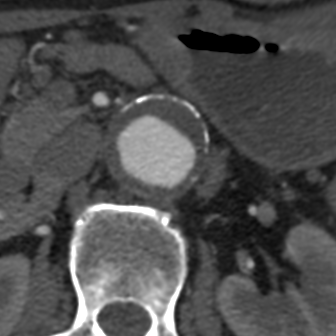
Transverse CT angiogram image through the abdomen.
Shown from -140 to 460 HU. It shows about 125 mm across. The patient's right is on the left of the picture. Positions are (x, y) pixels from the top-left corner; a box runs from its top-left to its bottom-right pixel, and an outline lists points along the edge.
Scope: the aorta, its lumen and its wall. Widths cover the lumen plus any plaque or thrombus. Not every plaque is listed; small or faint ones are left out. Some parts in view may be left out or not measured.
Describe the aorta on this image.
Abdominal aorta: (108, 94)-(211, 196)
- finding: aneurysm
- size: diameter about 38 mm
- lumen: (155, 152), near 250 HU
- non-calcified plaque or thrombus: (175, 118), about 40 HU